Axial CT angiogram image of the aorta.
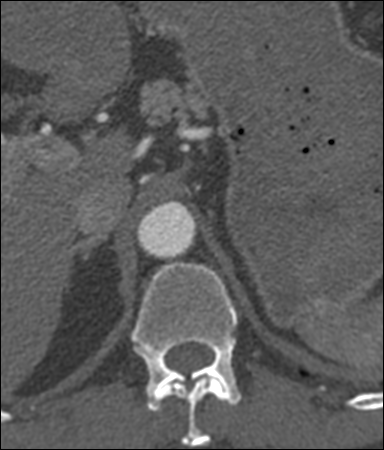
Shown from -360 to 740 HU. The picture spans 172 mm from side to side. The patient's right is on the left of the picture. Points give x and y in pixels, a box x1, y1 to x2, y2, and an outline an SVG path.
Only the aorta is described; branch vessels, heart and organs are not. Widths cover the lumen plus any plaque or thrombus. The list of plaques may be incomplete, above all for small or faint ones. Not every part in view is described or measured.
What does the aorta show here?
Aorta x1=140 y1=203 x2=192 y2=254: no aneurysm, dissection or stenosis, measuring 25 by 22 mm.